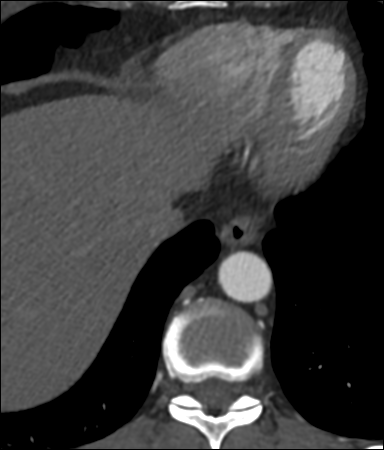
Transverse CT angiography image through the chest.
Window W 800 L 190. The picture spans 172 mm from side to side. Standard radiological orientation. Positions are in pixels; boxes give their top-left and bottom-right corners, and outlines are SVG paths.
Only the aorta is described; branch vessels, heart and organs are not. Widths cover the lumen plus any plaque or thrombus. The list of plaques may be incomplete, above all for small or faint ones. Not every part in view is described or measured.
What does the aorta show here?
Descending aorta: x1=219 y1=252 x2=269 y2=300
- finding: not aneurysmal, dissected or narrowed
- size: 24 x 21 mm